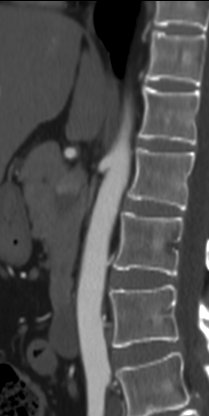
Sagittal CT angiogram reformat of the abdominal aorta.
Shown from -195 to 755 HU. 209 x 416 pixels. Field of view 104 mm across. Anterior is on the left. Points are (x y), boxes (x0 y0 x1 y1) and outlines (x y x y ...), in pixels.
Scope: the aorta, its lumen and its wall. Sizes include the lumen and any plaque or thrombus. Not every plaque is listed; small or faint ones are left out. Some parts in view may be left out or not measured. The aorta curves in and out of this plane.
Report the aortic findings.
Abdominal aorta: outline (124 122 130 124 128 177 108 240 103 290 111 373 104 392 87 392 77 322 78 283 90 218 105 176 103 161 116 143)
- finding: not aneurysmal, dissected or narrowed
- size: up to about 14 mm wide on this picture